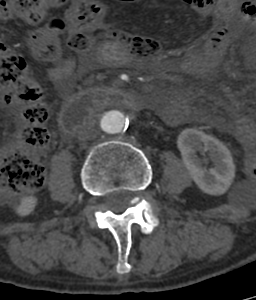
Axial CT angiogram image of the abdomen.
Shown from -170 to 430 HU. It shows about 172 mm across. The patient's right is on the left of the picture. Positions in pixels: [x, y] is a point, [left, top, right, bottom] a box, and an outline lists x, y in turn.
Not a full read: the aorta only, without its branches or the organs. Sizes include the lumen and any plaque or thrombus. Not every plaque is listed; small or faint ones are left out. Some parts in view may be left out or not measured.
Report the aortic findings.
Abdominal aorta [101, 111, 128, 132]: not aneurysmal, dissected or narrowed, about 15 mm wide, cut at a slant. Wall calcification: [127, 122], on the left side.